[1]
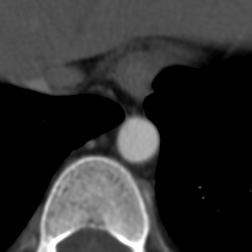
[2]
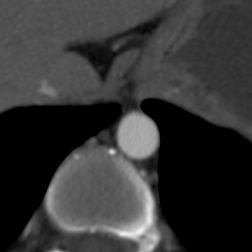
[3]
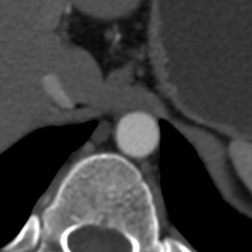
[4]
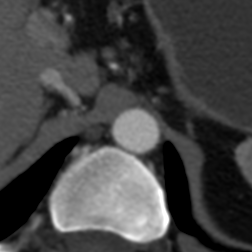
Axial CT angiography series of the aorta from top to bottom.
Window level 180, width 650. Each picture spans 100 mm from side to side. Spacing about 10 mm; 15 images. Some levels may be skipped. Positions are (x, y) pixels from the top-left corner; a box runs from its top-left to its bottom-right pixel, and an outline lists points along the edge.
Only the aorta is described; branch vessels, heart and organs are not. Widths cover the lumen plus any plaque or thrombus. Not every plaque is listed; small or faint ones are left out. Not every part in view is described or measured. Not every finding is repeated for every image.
Image 3. Aorta outline (131, 113) (149, 115) (156, 127) (156, 143) (144, 155) (125, 153) (118, 144) (120, 120): unremarkable, measuring 18 by 16 mm.
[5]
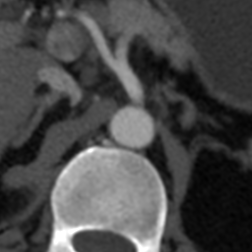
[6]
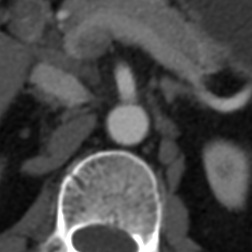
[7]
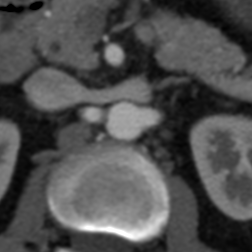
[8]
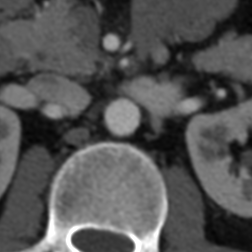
Image 8. Abdominal aorta outline (118, 100) (127, 100) (138, 111) (138, 124) (127, 133) (116, 133) (107, 123) (107, 108): unremarkable, measuring 14 by 13 mm.
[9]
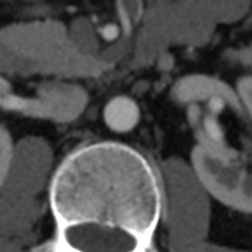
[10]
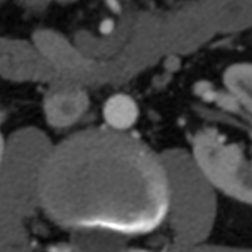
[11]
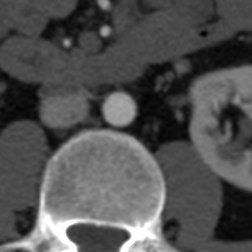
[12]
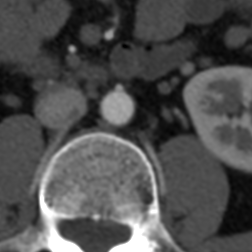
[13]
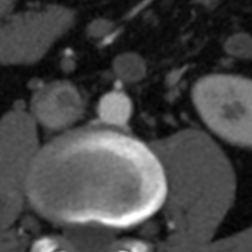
Image 11. Abdominal aorta outline (114, 93) (126, 95) (133, 102) (133, 115) (124, 124) (113, 124) (105, 116) (105, 103): normal, about 12 mm across.
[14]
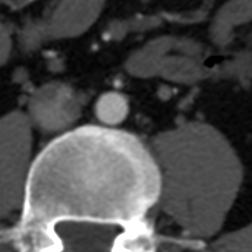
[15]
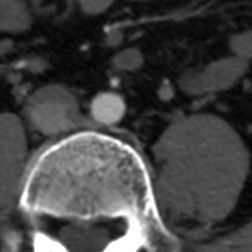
Image 15. Abdominal aorta outline (102, 95) (117, 96) (122, 101) (121, 114) (115, 121) (99, 121) (93, 114) (93, 102): normal, measuring 12 by 11 mm.
Conclusion:
Normal aorta on these images.